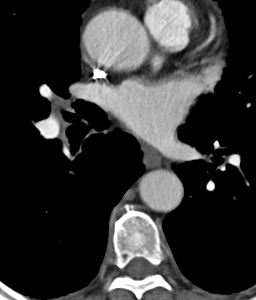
Transverse CT angiogram image through the chest.
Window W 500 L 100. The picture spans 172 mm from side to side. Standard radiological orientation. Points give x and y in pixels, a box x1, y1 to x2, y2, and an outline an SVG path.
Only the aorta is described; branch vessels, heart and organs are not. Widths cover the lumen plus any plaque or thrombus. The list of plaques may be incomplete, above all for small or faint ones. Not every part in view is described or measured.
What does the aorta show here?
Ascending aorta x1=83 y1=9 x2=149 y2=69: borderline in width, below aneurysm size; no dissection or stenosis, short axis about 39 mm (oblique cut). Patent lumen: near 190 HU.
Descending thoracic aorta x1=140 y1=170 x2=182 y2=210: no aneurysm, dissection or stenosis, about 28 mm across.